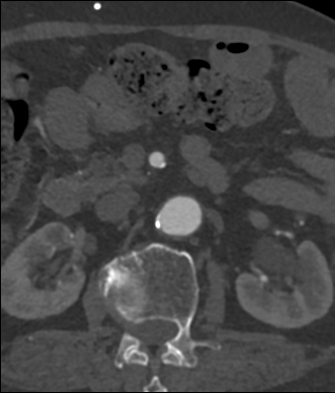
Axial CT angiography image of the abdomen.
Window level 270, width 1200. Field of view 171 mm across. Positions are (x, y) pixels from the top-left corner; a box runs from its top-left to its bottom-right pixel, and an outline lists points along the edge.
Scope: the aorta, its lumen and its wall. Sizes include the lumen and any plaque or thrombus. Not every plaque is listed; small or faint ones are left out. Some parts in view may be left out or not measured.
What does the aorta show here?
Abdominal aorta: outline (175, 197) (192, 198) (201, 211) (201, 221) (198, 226) (185, 235) (167, 233) (160, 230) (155, 224) (155, 216) (169, 199)
- finding: no aneurysm, dissection or stenosis
- size: measuring 24 by 20 mm
- calcified plaque: (157, 224), along the right wall